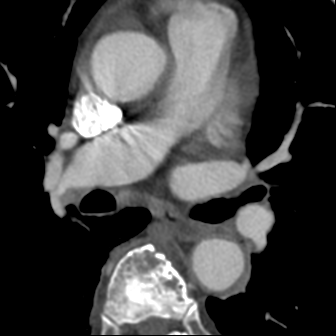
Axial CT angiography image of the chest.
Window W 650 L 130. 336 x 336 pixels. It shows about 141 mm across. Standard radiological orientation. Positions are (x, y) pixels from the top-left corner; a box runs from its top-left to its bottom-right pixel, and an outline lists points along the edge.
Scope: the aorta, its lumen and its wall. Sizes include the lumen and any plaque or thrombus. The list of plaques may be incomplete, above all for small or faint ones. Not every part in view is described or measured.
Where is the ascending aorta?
(90, 32)-(166, 102).
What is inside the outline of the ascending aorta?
Lumen: near 270 HU.
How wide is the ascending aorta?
Measuring 33 by 29 mm.
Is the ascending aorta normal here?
Single lumen, without aneurysm or stenosis.
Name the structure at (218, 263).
Lumen of the descending thoracic aorta.
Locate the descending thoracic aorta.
(188, 239)-(244, 290).
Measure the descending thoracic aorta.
Diameter about 23 mm.
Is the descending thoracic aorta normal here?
Single lumen, without aneurysm or stenosis.
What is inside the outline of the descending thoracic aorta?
Lumen: about 250 HU. Non-calcified plaque or thrombus: (193, 277), along the right posterior wall.